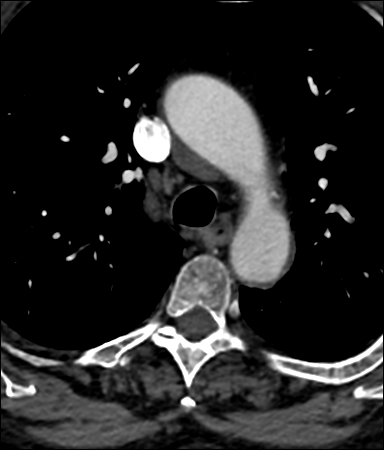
CT angiogram of the upper chest, axial slice.
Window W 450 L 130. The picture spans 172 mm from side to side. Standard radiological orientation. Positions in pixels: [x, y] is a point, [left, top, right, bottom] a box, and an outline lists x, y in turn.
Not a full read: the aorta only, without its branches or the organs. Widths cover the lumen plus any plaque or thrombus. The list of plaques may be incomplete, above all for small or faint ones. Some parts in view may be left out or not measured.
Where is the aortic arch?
Outline [186, 77, 212, 78, 224, 84, 243, 100, 254, 117, 261, 139, 267, 202, 284, 219, 287, 231, 287, 254, 273, 278, 245, 278, 234, 267, 234, 239, 251, 207, 249, 188, 192, 149, 174, 131, 168, 120, 165, 108, 168, 90, 178, 80].
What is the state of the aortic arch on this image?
Single lumen, without aneurysm or stenosis.
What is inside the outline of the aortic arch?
Patent lumen: about 230 HU.
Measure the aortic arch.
Cut lengthwise, about 32 mm wide.